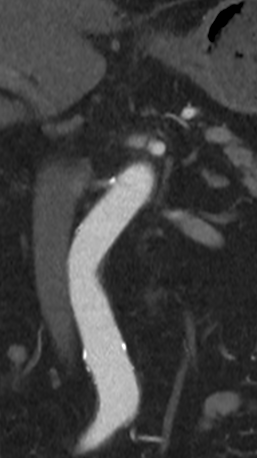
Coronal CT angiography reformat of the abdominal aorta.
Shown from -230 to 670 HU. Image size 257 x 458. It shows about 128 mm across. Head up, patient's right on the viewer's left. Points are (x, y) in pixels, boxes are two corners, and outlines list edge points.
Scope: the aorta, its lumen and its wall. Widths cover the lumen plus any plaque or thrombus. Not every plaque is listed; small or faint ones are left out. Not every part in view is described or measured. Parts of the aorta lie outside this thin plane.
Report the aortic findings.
Abdominal aorta outline (133, 164) (148, 167) (152, 185) (96, 264) (94, 274) (128, 350) (137, 403) (126, 423) (90, 428) (101, 402) (93, 372) (82, 356) (85, 345) (70, 301) (67, 260) (80, 223) (112, 187) (105, 179) (118, 177): not aneurysmal, dissected or narrowed, up to about 21 mm wide on this picture. Wall calcification: (85, 354); (112, 180); (123, 346).